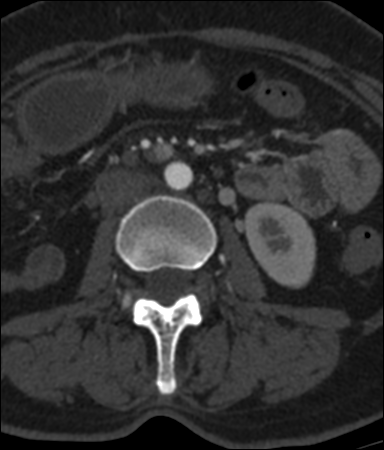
Axial CT angiogram image of the abdomen.
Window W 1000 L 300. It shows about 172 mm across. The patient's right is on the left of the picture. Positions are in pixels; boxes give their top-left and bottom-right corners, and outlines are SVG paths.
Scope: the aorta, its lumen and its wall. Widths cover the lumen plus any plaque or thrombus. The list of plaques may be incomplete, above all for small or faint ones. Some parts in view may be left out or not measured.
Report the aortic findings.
Abdominal aorta: x1=167 y1=165 x2=189 y2=186
- finding: normal
- size: measuring 11 by 10 mm